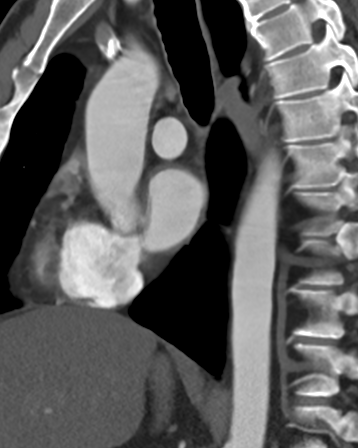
CT angiogram, oblique sagittal view along the aortic arch.
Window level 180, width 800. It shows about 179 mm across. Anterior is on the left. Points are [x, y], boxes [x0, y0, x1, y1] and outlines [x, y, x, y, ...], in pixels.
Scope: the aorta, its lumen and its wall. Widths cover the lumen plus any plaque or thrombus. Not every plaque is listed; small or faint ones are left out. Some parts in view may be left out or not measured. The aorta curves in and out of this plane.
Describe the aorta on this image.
Ascending aorta outline [135, 44, 148, 54, 157, 68, 157, 86, 146, 121, 141, 172, 134, 186, 134, 198, 138, 210, 107, 210, 96, 197, 90, 181, 87, 166, 85, 116, 92, 91, 114, 62, 124, 54, 126, 49, 132, 49]: not aneurysmal, dissected or narrowed, up to about 31 mm wide on this picture.
Aorta from the descending thoracic part to the diaphragm outline [274, 156, 278, 172, 278, 187, 276, 189, 271, 315, 268, 330, 267, 408, 262, 445, 261, 447, 224, 447, 230, 439, 234, 410, 233, 277, 238, 229, 246, 215, 258, 177, 264, 170, 264, 162, 266, 159, 271, 159, 273, 162]: single lumen, without aneurysm or stenosis, greatest width here about 20 mm.